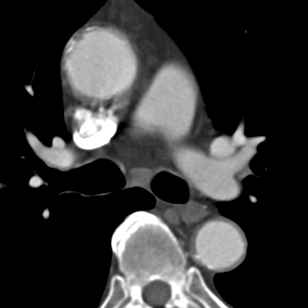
CT angiography of the chest, axial slice.
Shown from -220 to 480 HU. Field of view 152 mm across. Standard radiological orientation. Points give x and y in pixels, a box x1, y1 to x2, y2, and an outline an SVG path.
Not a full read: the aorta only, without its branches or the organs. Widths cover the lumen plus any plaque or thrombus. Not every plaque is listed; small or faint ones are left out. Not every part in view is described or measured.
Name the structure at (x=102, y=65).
Contrast-filled lumen of the ascending aorta.
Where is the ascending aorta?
Outline M87 26H102L107 32L122 40L133 55L135 73L132 81L120 93H114L109 97H96L83 93L70 82L64 72L68 45L72 37Z.
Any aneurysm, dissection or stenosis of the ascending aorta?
Slightly wide (borderline), with no dissection or stenosis.
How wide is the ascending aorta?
37 x 33 mm.
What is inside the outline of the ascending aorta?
Contrast-filled lumen: about 280 HU.
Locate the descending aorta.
Outline M209 215H223L230 218L242 234L243 251L228 266L207 268L191 252V230L202 218Z.
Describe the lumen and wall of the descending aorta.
Contrast-filled lumen: outline M210 222L227 223L236 230L243 242L242 253L228 266L214 268L209 263H204L197 251L199 230Z. Non-calcified plaque or thrombus: outline M209 215L226 216L239 229L223 221L208 222L198 230L197 252L193 255L190 248L191 230L202 218Z, along the right anterior wall.
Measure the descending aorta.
Diameter about 27 mm.
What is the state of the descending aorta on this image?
Not aneurysmal, dissected or narrowed.